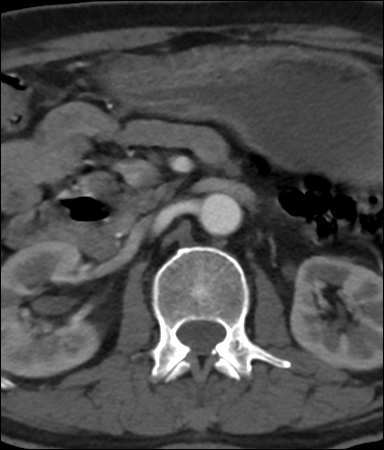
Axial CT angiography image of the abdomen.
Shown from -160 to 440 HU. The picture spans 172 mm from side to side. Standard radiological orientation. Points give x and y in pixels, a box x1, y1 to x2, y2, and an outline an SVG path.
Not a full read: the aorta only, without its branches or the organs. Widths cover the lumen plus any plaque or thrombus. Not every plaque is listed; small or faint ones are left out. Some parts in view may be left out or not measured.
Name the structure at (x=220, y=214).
Patent lumen of the abdominal aorta.
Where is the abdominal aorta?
x1=200 y1=195 x2=239 y2=233.
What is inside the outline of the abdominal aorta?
Patent lumen: about 250 HU.
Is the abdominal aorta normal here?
No aneurysm, dissection or stenosis.
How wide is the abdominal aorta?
Diameter about 18 mm.